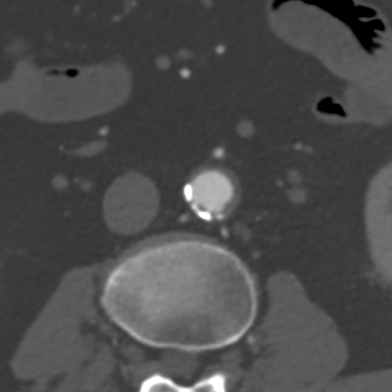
Transverse CT angiography image through the abdomen.
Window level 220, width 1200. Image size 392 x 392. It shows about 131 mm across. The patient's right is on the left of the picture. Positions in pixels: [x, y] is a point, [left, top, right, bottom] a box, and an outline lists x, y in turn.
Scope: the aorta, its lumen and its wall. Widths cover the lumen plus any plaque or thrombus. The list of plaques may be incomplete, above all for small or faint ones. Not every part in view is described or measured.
FINDINGS
Abdominal aorta [182, 167, 237, 219]: single lumen, without aneurysm or stenosis, about 18 mm across. Contrast-filled lumen: outline [207, 169, 224, 173, 233, 186, 233, 196, 221, 212, 222, 219, 213, 219, 209, 211, 201, 211, 193, 202, 196, 196, 190, 181]. Calcified plaque: [188, 191], on the right side; [204, 215], on the right posterior side.
Impression:
No aneurysm, dissection or stenosis here. Atherosclerosis, with aortic wall calcification.